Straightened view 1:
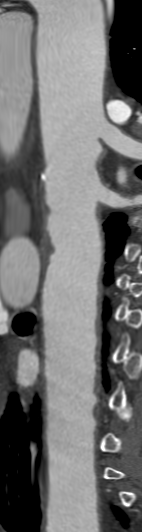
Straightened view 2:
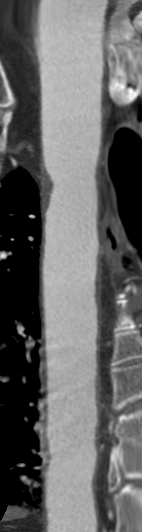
Straightened (curved planar) CT angiography reformats of the aorta in two planes at right angles.
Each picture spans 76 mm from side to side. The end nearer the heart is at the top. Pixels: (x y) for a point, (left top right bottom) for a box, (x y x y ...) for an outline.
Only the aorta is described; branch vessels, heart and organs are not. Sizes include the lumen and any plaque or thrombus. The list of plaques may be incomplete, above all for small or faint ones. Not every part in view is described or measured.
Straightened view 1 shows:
Aorta from the ascending part to the descending thoracic part: (32 0 116 531)
- finding: mildly dilated in the descending part
- non-calcified plaque or thrombus: (46 247); (98 327); (100 207)
- wall calcification: (43 177)
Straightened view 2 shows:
Aorta from the ascending part to the descending thoracic part: (36 0 109 531)
- finding: mildly dilated in the descending part
- non-calcified plaque or thrombus: (46 186); (98 286)
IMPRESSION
Mild dilatation of the descending aorta. Calcified plaque and non-calcified plaque or thrombus.